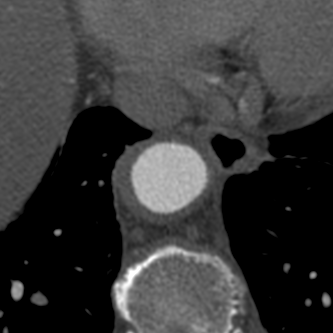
CT angiogram of the chest, axial slice.
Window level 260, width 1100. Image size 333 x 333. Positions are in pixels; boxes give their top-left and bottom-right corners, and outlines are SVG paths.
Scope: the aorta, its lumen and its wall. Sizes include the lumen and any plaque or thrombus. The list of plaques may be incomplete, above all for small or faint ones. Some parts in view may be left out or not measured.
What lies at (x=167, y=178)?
Patent lumen of the descending aorta.
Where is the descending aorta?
Outline M147 143L186 146L205 165L203 190L198 202L186 214L175 218H146L132 211L121 197V164L133 150Z.
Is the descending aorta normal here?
Non-enhancing thickening of the wall.
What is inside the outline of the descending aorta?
Patent lumen: outline M159 143H170L172 148H191L205 165L203 188L186 205L173 211L147 207L137 197L132 183V167L139 156Z, taking 75% of the vessel's area. Wall thickening: outline M139 146H145L146 150L131 167L136 197L155 212H173L197 198L198 202L186 214L175 218H146L125 204L119 191V171L125 158Z, on the right posterior side.